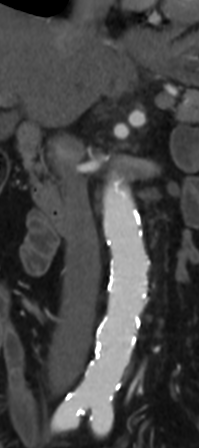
CT angiography of the abdomen, coronal view.
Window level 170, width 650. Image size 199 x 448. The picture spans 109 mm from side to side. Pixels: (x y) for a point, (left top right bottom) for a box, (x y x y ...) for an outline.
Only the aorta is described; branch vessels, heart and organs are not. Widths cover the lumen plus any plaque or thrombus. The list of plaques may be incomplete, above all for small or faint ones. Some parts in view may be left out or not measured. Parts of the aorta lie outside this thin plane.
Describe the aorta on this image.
Abdominal aorta outline (112 174 124 177 122 183 127 185 139 215 142 243 151 263 146 272 146 305 140 313 128 370 113 395 113 412 60 412 65 395 79 386 95 357 97 326 108 310 111 251 104 234 102 208): no aneurysm, dissection or stenosis, up to about 21 mm wide on this picture. Calcified plaque: (79 412); (98 346); (109 287); (133 340); (137 216); (138 322).